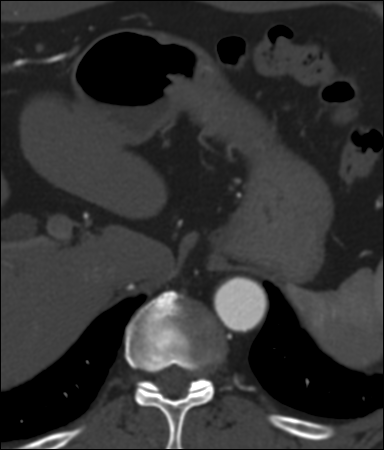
CT angiography of the aorta, axial slice.
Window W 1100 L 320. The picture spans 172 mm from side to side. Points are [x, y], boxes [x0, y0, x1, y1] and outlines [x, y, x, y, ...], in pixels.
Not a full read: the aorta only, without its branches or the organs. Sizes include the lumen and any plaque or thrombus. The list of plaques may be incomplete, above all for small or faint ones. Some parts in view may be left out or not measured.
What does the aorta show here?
Aorta [215, 278, 266, 329]: single lumen, without aneurysm or stenosis, about 23 mm across.